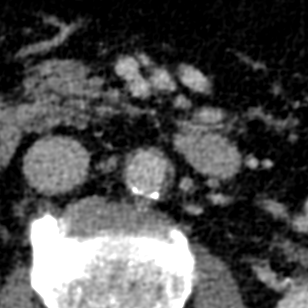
Transverse CT image through the abdomen.
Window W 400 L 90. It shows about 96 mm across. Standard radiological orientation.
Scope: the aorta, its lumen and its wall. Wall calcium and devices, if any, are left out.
In view: abdominal aorta.
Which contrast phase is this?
This is a venous-phase CT. Attenuation in the aorta is near 150 HU.
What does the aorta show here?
No significant aortic disease.